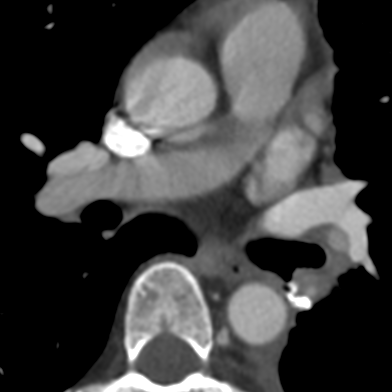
Axial CT angiogram image of the chest.
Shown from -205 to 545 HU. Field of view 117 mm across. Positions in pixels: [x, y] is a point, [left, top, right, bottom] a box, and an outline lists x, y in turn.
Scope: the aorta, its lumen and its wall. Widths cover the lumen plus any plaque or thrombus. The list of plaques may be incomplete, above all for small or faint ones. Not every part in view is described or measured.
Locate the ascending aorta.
[129, 61, 211, 134].
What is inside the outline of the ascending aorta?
Patent lumen: near 290 HU.
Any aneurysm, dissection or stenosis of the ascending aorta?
Unremarkable.
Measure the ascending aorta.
About 20 mm wide, cut at a slant.
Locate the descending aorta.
[230, 287, 283, 340].
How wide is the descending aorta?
Diameter about 16 mm.
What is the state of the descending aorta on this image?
Normal.
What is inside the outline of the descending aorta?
Patent lumen: about 280 HU.